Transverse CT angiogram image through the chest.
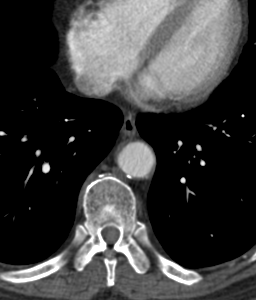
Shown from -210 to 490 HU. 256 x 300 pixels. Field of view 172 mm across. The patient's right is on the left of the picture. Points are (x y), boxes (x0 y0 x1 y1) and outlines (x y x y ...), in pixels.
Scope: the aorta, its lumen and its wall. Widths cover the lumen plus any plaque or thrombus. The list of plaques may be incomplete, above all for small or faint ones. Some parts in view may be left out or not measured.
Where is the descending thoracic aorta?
(116 142 154 177).
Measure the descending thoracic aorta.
28 x 24 mm.
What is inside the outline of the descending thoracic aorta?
Contrast-filled lumen: near 290 HU. Non-calcified wall material: (120 148), on the right anterior side, about 30 HU. Calcified plaque: (129 176), on the posterior side.
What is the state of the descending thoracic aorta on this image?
Single lumen, without aneurysm or stenosis.